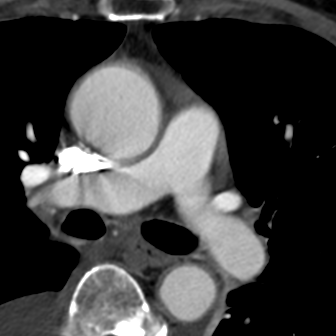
CT angiography of the chest, axial slice.
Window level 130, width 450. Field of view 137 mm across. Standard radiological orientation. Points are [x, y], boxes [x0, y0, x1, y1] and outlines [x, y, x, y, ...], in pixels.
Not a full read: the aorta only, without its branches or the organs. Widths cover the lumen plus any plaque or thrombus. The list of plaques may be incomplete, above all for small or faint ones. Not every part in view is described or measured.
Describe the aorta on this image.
Ascending aorta: outline [116, 64, 138, 69, 149, 80, 161, 112, 151, 145, 131, 160, 108, 155, 83, 137, 71, 118, 74, 92, 95, 70]
- finding: borderline calibre; not dissected or narrowed
- size: diameter about 37 mm
Descending aorta: outline [173, 265, 196, 266, 205, 271, 214, 282, 214, 299, 192, 320, 167, 315, 155, 300, 158, 277]
- finding: no aneurysm, dissection or stenosis
- size: measuring 25 by 23 mm
- non-calcified plaque or thrombus: outline [173, 265, 177, 267, 166, 275, 159, 288, 159, 297, 171, 313, 167, 315, 155, 300, 155, 283], along the right wall, near 60 HU